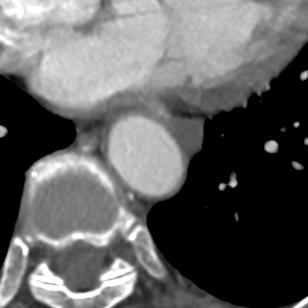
CT angiogram of the chest, axial slice.
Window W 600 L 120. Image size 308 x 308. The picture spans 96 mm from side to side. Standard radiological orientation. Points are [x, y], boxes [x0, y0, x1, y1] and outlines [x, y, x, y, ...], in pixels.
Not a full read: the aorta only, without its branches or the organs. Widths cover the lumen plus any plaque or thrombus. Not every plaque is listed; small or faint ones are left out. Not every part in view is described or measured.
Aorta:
Descending aorta [110, 117, 180, 193]: single lumen, without aneurysm or stenosis, about 20 mm wide, cut at a slant.
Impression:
No aneurysm, dissection or stenosis here.